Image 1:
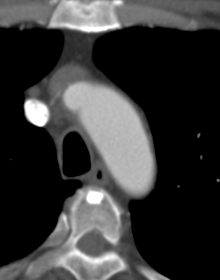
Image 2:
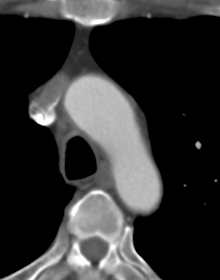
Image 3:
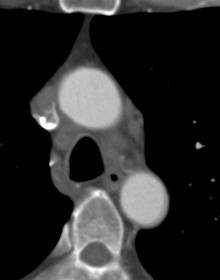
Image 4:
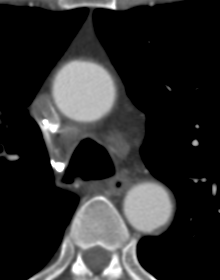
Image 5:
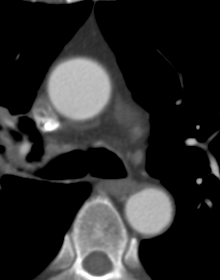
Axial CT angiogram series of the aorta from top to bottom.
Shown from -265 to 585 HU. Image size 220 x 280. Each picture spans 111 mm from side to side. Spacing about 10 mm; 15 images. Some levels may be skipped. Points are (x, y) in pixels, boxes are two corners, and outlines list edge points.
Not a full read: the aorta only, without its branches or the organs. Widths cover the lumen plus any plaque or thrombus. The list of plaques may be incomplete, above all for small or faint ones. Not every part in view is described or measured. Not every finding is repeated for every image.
Image 2. Aortic arch outline (87, 75) (99, 76) (107, 80) (123, 95) (131, 107) (140, 139) (159, 181) (159, 197) (151, 208) (135, 209) (123, 200) (116, 188) (111, 157) (98, 142) (74, 122) (64, 107) (64, 95) (68, 87) (75, 80): not aneurysmal, dissected or narrowed, seen along its length, about 27 mm in width.
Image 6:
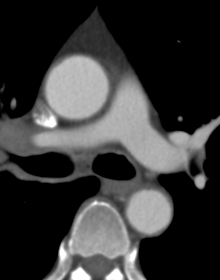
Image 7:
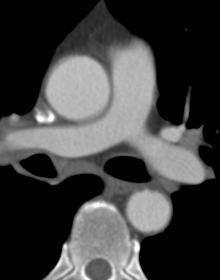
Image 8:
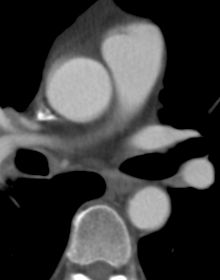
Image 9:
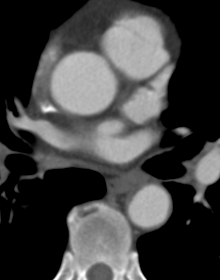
Image 9. Ascending aorta (51, 52)-(115, 114): not aneurysmal, dissected or narrowed, measuring 33 by 32 mm. Descending aorta (128, 185)-(168, 227): no aneurysm, dissection or stenosis, measuring 22 by 21 mm.
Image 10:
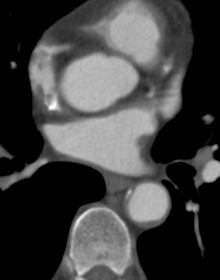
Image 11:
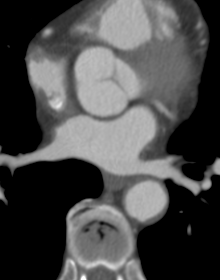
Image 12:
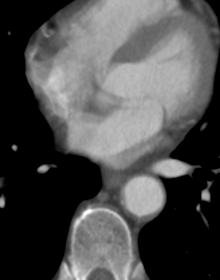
Image 10. Proximal ascending aorta (62, 54)-(136, 111): no aneurysm, dissection or stenosis, short axis about 28 mm (oblique cut). Descending aorta (124, 182)-(167, 225): not aneurysmal, dissected or narrowed, about 23 mm across. Patent lumen: (149, 202). Non-calcified plaque or thrombus: (148, 223), on the posterior side.
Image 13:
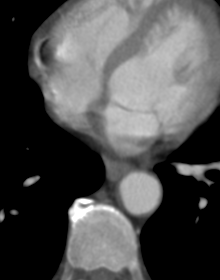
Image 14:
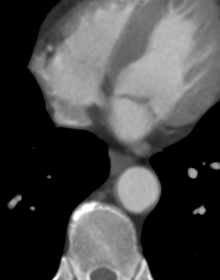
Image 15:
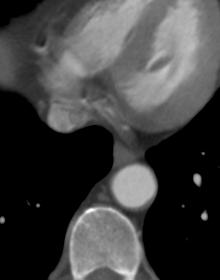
Image 14. Descending aorta (115, 168)-(158, 212): not aneurysmal, dissected or narrowed, about 22 mm across.
Impression:
No aneurysm, dissection or stenosis on these images. Atherosclerosis, with non-calcified plaque or thrombus.